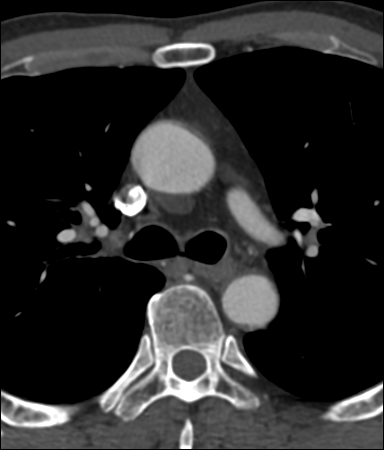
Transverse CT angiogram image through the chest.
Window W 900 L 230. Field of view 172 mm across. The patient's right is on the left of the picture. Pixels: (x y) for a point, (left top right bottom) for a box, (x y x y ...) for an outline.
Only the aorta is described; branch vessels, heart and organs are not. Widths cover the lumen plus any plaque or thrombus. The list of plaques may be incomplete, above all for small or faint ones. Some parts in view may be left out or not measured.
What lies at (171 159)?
Contrast-filled lumen of the ascending aorta.
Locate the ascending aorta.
(132 122 213 192).
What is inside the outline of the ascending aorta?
Contrast-filled lumen: near 340 HU.
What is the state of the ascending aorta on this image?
No aneurysm, dissection or stenosis.
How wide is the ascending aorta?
Diameter about 34 mm.
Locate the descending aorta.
(222 275 276 326).
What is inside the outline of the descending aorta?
Contrast-filled lumen: about 350 HU.
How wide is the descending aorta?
Measuring 25 by 23 mm.
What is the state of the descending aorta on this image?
Not aneurysmal, dissected or narrowed.